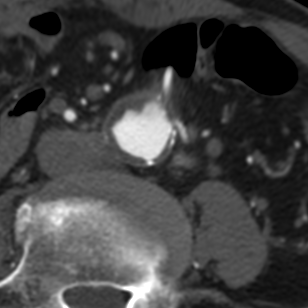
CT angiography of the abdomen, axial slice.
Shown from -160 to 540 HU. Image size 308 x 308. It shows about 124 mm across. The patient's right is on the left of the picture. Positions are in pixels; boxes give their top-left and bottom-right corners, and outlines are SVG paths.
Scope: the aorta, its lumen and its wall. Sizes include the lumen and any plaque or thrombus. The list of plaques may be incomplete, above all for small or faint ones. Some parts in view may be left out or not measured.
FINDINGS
Abdominal aorta outline M126 96L151 97L171 112L179 124V143L168 149L155 164L123 163L104 144V114L118 99Z: aneurysmal dilatation, measuring 32 by 28 mm. Contrast-filled lumen: outline M154 108L163 114L169 131L163 147L149 161L123 148L117 141L114 127L126 116L148 115Z, about 450 HU. Non-calcified wall material: (x=129, y=106), on the right anterior side.
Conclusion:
Aneurysm of the abdominal aorta. Non-calcified plaque or thrombus.